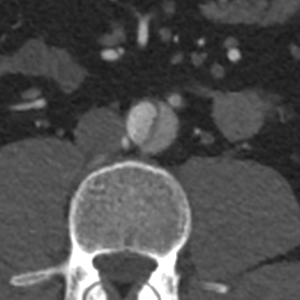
CT angiography of the abdomen, axial slice.
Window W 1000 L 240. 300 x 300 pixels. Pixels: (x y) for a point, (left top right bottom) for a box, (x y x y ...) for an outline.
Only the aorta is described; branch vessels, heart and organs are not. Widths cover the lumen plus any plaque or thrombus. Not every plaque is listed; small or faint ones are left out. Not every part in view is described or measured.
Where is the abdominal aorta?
(127 101 174 151).
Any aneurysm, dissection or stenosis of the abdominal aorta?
Dissection, with two lumens.
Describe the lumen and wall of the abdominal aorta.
True lumen: (139 123), along the right wall, near 370 HU. False lumen: (166 126), on the left side, about 220 HU.